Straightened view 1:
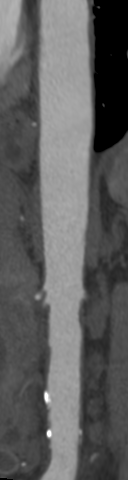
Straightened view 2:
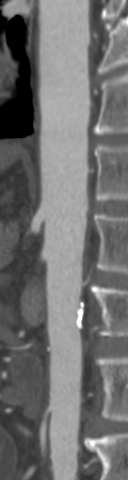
CT angiogram: the aorta straightened along its center line, two perpendicular views.
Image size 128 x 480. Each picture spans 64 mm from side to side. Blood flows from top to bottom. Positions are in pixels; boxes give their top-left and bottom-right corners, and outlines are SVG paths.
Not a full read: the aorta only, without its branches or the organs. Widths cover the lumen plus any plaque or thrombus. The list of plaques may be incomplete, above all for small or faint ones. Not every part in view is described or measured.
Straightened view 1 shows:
Aorta from the descending thoracic part to the abdominal part outline M41 0H86L88 16L91 131L80 279L83 297L77 312L81 432L73 479H42L52 461V448L43 399L51 364V310L44 302Z: single lumen, without aneurysm or stenosis, up to about 26 mm wide on this picture. Calcified plaque: (x=49, y=433).
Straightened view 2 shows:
Aorta from the descending thoracic part to the abdominal part outline M39 0L88 1L87 210L79 294L83 301V320L79 330L80 401L74 479H55L49 453L52 449L48 266L43 252L45 230L38 218L42 198Z: not aneurysmal, dissected or narrowed, up to about 25 mm wide on this picture. Calcified plaque: (x=79, y=320).
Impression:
No aneurysm, dissection or stenosis here. Atherosclerosis, with calcified plaque.